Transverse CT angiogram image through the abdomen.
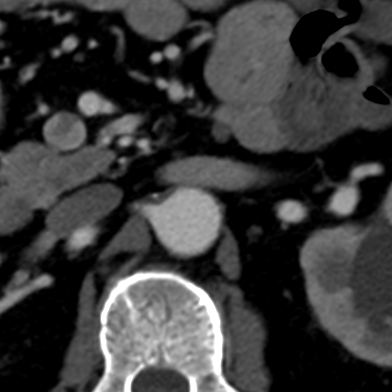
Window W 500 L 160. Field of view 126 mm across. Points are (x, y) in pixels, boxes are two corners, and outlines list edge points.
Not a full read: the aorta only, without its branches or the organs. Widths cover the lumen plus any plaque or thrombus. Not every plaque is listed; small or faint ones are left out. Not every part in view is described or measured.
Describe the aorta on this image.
Abdominal aorta: (157, 188)-(219, 254)
- finding: no aneurysm, dissection or stenosis
- size: 21 x 20 mm